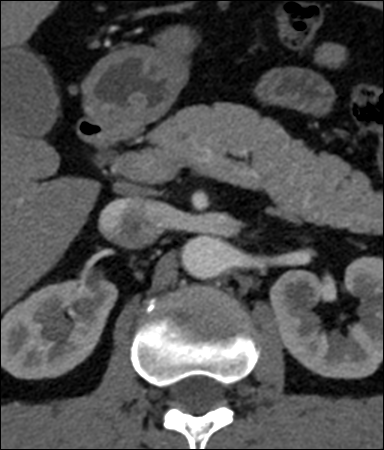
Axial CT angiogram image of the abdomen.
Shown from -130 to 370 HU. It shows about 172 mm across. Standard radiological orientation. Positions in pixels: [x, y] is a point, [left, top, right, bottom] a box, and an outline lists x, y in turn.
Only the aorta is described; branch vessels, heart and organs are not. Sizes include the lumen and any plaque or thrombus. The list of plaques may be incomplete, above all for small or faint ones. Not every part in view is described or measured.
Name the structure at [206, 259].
Lumen of the abdominal aorta.
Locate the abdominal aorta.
[185, 237, 225, 275].
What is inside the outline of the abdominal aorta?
Lumen: about 200 HU.
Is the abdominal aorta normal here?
No aneurysm, dissection or stenosis.
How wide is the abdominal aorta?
19 x 17 mm.